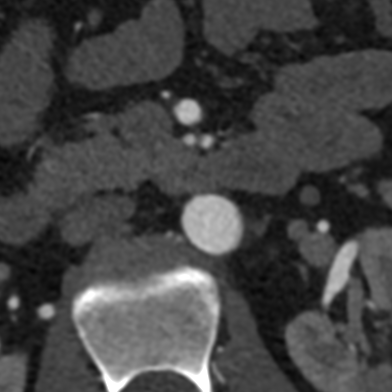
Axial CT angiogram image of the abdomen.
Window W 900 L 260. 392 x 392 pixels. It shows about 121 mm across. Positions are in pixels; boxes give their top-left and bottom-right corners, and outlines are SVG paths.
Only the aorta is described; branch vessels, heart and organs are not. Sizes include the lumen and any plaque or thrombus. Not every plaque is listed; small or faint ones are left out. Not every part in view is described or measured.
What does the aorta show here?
Abdominal aorta outline M198 194L222 196L236 208L240 237L227 252H205L187 236L183 212L185 205Z: not aneurysmal, dissected or narrowed, 20 x 17 mm.